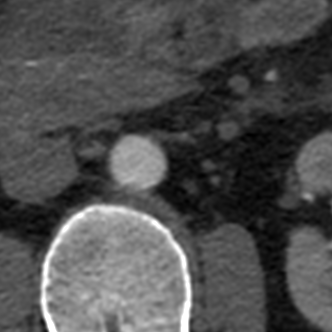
Transverse CT angiogram image through the abdomen.
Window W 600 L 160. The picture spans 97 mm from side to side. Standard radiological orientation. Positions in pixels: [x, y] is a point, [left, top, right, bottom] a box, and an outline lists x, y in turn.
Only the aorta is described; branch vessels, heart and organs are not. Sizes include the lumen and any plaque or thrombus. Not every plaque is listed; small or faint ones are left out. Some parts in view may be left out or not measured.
Aorta:
Abdominal aorta [112, 136, 164, 188]: normal, 16 x 15 mm. Patent lumen: near 230 HU.
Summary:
Normal aorta here.